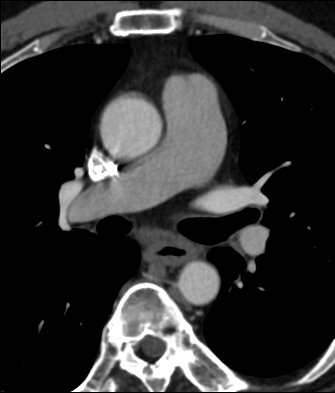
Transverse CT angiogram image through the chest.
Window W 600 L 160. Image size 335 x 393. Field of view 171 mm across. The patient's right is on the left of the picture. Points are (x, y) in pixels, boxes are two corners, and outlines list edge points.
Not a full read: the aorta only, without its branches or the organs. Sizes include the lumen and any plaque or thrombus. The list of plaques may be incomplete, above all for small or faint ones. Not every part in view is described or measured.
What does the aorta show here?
[{"segment": "ascending aorta", "location": "(101, 96)-(160, 158)", "finding": "not aneurysmal, dissected or narrowed", "size": "measuring 33 by 31 mm"},
{"segment": "descending thoracic aorta", "location": "(178, 262)-(218, 303)", "finding": "single lumen, without aneurysm or stenosis", "size": "22 x 21 mm", "patent lumen": "near 250 HU"}]